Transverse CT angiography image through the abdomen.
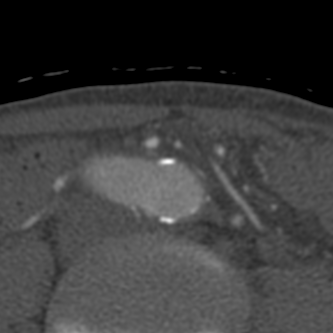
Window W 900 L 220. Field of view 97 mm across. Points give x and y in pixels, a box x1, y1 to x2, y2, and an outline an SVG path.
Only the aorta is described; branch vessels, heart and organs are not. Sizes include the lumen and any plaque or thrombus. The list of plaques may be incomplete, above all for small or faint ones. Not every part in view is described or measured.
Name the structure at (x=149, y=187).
Patent lumen of the abdominal aorta.
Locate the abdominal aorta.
Outline M103 154L176 159L200 176L204 204L194 216L174 225H162L144 213H132L86 183L83 167Z.
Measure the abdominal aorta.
At or near the bifurcation, short axis about 18 mm.
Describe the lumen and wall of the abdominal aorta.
Patent lumen: near 200 HU. Wall calcification: (x=168, y=161); (x=169, y=220).
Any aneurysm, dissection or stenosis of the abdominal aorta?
Without dissection or stenosis; this cut does not show the true width.